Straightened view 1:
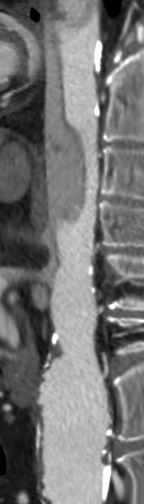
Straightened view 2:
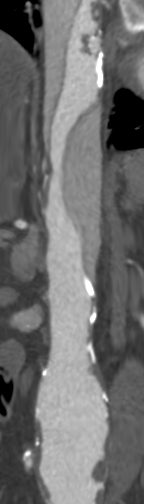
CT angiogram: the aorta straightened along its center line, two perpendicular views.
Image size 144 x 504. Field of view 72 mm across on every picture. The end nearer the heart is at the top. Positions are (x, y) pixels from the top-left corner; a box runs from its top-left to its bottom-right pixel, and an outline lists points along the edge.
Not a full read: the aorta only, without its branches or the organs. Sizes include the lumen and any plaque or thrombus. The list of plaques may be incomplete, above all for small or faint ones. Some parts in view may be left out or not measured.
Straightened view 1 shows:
Aorta from the descending thoracic part to the abdominal part (37, 0)-(101, 294): dissection, up to about 28 mm wide on this picture. True lumen: outline (94, 8) (98, 187) (95, 251) (86, 270) (92, 292) (55, 293) (50, 283) (62, 266) (55, 229) (79, 216) (87, 173) (79, 136) (65, 117) (59, 40) (55, 30) (46, 30) (56, 21) (67, 22) (63, 31) (73, 29). False lumen: outline (46, 42) (50, 42) (51, 47) (56, 51) (56, 70) (59, 73) (57, 79) (61, 91) (56, 103) (60, 105) (60, 121) (64, 133) (70, 136) (67, 146) (64, 146) (61, 140) (53, 139) (52, 133) (46, 130) (48, 124) (46, 119) (48, 83); outline (72, 146) (77, 154) (74, 159) (82, 161) (83, 202) (77, 217) (67, 222) (61, 218) (53, 227) (51, 223) (55, 222) (55, 216) (50, 214) (52, 206) (48, 189) (53, 179) (52, 174) (48, 175) (52, 166) (48, 163) (49, 151) (55, 155) (67, 155); outline (58, 0) (96, 0) (97, 2) (93, 8) (86, 4) (86, 8) (75, 20) (72, 28) (68, 26) (68, 21) (75, 10) (67, 13) (61, 9) (62, 6). Non-calcified plaque or thrombus: outline (37, 0) (57, 0) (59, 11) (66, 13) (65, 19) (63, 21) (56, 19) (52, 24) (42, 22) (42, 12) (37, 5). Calcified plaque: (90, 271); (96, 111); (97, 58); (98, 53).
Abdominal aorta (50, 292)-(96, 347): no aneurysm, dissection or stenosis, up to about 20 mm wide on this picture. Calcified plaque: (54, 338).
Abdominal aorta (33, 342)-(113, 503): aneurysmal, up to about 38 mm wide on this picture. Non-calcified plaque or thrombus: outline (35, 403) (41, 406) (41, 420) (37, 419) (33, 413); outline (41, 465) (43, 467) (41, 478) (43, 489) (39, 492) (37, 488) (40, 486) (36, 478) (37, 469); outline (55, 346) (62, 353) (53, 358) (50, 349). Calcified plaque: (107, 472); (109, 432).
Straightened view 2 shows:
Aorta from the descending thoracic part to the abdominal part (40, 0)-(104, 295): dissection, with two lumens, up to about 28 mm wide on this picture. True lumen: (76, 98). False lumen: (59, 18); (75, 191). Non-calcified plaque or thrombus: (46, 178); (85, 40). Calcified plaque: (89, 287); (93, 38); (100, 80).
Abdominal aorta (50, 288)-(96, 345): single lumen, without aneurysm or stenosis, up to about 21 mm wide on this picture. Calcified plaque: (89, 288); (92, 318).
Abdominal aorta (31, 337)-(109, 503): aneurysm, up to about 36 mm wide on this picture. Non-calcified plaque or thrombus: (41, 484); (99, 473). Calcified plaque: (44, 373); (89, 347); (104, 396).
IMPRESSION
Dissection of the descending thoracic aorta and abdominal aorta. Aneurysm of the abdominal aorta. Calcified and non-calcified wall material.